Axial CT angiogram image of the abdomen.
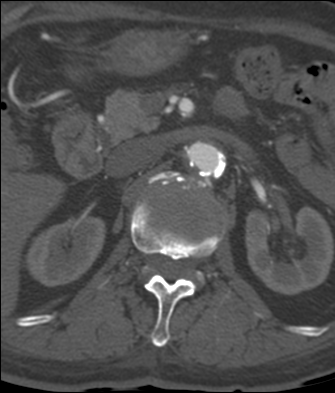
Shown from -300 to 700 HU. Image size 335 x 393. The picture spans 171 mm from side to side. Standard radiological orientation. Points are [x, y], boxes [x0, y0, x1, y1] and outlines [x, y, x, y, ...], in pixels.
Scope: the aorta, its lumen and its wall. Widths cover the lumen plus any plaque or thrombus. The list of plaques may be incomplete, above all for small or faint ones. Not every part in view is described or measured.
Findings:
Abdominal aorta [181, 143, 226, 180]: wall thickening from plaque or thrombus, without a tight stenosis, 24 x 19 mm. Patent lumen: [204, 156], 50% of the cross-section. Non-calcified wall material: outline [182, 153, 188, 158, 190, 168, 197, 167, 197, 176, 187, 173, 182, 168], along the right wall, near 50 HU. Wall calcification: [191, 164], along the right wall; [202, 173], along the posterior wall; [221, 167], on the left side.
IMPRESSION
Wall thickening (plaque or thrombus) of the abdominal aorta. Calcified plaque.